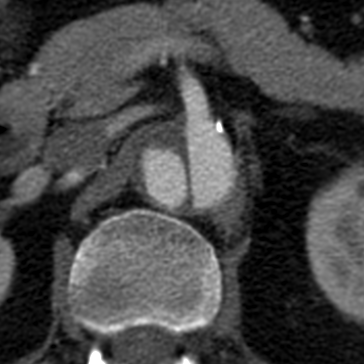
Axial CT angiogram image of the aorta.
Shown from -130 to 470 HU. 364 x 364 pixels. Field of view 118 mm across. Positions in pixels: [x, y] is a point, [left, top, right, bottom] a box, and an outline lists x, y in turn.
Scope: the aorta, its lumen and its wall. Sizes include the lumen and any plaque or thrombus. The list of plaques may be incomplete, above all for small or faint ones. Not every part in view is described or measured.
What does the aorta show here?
Aorta outline [180, 120, 218, 122, 235, 168, 233, 186, 226, 197, 195, 214, 166, 214, 152, 208, 139, 195, 132, 180, 132, 164, 143, 141, 156, 128]: dissection, with two lumens, measuring 34 by 31 mm. True lumen: [211, 167], on the left side. False lumen: [165, 177], on the right posterior side, about 260 HU. Non-calcified wall material: outline [138, 152, 142, 153, 146, 191, 167, 208, 166, 212, 152, 208, 134, 186, 132, 164], along the right posterior wall; outline [180, 120, 185, 121, 186, 160, 181, 161, 180, 155, 168, 148, 141, 149, 143, 141, 156, 128], on the right anterior side; outline [187, 194, 193, 196, 196, 213, 172, 214, 171, 210, 178, 207], on the posterior side. Calcified plaque: [219, 127], along the left anterior wall.